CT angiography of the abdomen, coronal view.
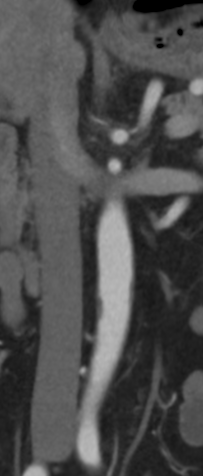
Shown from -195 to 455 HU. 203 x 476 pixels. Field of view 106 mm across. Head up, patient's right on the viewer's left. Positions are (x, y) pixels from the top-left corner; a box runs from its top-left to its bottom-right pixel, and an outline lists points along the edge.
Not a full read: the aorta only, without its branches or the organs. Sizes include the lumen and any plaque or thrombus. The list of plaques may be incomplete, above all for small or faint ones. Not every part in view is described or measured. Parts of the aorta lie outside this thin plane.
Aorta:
Abdominal aorta (93, 206)-(130, 382): no aneurysm, dissection or stenosis, up to about 16 mm wide on this picture.
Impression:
No aneurysm, dissection or stenosis here.